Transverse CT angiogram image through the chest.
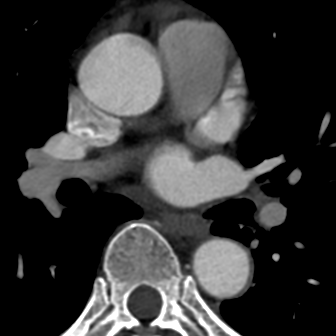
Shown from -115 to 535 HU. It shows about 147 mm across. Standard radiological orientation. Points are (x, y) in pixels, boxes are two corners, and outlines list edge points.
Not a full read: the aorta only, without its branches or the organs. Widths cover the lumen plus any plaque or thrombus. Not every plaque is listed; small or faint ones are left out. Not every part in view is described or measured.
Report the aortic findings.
Ascending aorta (79, 34)-(161, 115): borderline calibre; not dissected or narrowed, diameter about 36 mm.
Descending thoracic aorta (194, 240)-(252, 296): single lumen, without aneurysm or stenosis, measuring 27 by 24 mm. Lumen: about 330 HU.